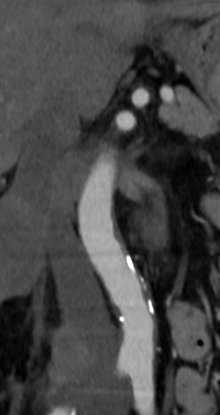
Coronal CT angiogram reformat of the abdominal aorta.
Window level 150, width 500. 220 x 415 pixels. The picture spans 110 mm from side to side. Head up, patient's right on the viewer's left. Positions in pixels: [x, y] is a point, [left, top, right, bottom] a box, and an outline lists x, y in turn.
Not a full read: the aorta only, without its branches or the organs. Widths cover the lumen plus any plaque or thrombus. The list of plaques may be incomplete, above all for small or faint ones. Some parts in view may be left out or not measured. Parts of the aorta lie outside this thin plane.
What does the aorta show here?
Abdominal aorta outline [99, 164, 108, 164, 111, 170, 108, 216, 112, 237, 144, 283, 140, 295, 152, 306, 148, 313, 151, 321, 151, 374, 120, 359, 125, 339, 124, 321, 118, 316, 122, 310, 92, 261, 81, 232, 82, 195]: no aneurysm, dissection or stenosis, up to about 15 mm wide on this picture. Wall calcification: [129, 261]; [151, 309].